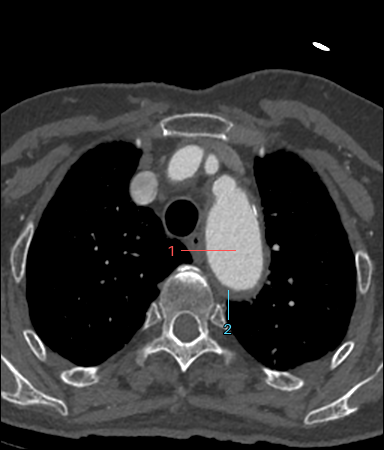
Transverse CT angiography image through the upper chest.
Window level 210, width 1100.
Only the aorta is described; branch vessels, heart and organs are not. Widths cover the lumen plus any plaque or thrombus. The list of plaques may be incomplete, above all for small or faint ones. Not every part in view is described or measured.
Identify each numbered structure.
1. Lumen of the aortic arch.
2. Non-calcified wall material in the aortic arch.
No aneurysm, dissection or stenosis here. Atherosclerosis, with calcified plaque and non-calcified plaque or thrombus.